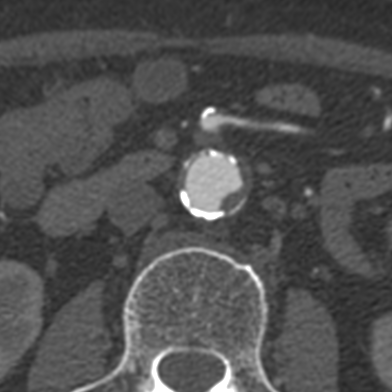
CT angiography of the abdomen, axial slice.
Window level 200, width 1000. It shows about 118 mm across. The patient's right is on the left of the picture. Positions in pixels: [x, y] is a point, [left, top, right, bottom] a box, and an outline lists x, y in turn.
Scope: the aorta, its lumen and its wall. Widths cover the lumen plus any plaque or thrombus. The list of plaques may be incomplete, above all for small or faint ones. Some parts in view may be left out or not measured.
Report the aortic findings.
Abdominal aorta [180, 150, 250, 220]: thickened wall, lumen only mildly narrowed, about 22 mm across. Patent lumen: outline [206, 155, 226, 157, 239, 168, 241, 177, 239, 190, 229, 193, 218, 211, 194, 206, 183, 187, 184, 173], 55% of the cross-section. Non-calcified plaque or thrombus: outline [241, 161, 250, 175, 250, 195, 227, 211, 221, 207, 222, 202, 244, 184, 238, 166], on the left side. Wall calcification: [184, 198], along the right posterior wall; [213, 153], along the anterior wall; [232, 160], along the left anterior wall.